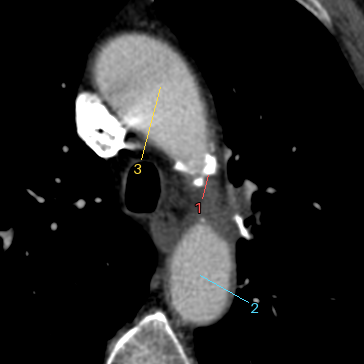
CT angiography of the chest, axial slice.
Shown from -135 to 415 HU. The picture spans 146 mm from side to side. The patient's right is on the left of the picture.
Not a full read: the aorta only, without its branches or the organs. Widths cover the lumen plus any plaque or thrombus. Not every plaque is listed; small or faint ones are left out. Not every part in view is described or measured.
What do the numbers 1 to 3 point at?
1. Calcified plaque in the ascending aorta.
2. Contrast-filled lumen of the descending aorta.
3. Contrast-filled lumen of the ascending aorta.
No aneurysm, dissection or stenosis here. Atherosclerosis, with calcified plaque.